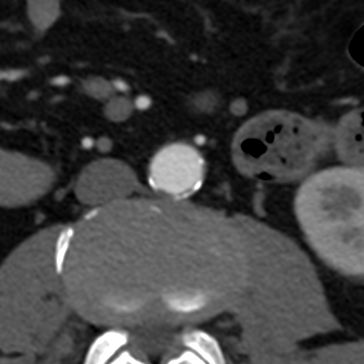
CT angiogram of the abdomen, axial slice.
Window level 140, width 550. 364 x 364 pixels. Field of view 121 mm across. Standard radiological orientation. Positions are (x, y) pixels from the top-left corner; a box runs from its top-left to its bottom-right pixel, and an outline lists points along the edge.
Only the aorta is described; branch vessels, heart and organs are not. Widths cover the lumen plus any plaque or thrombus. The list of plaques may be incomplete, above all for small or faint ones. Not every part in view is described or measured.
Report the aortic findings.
Abdominal aorta (150, 145)-(201, 198): single lumen, without aneurysm or stenosis, diameter about 17 mm. Wall calcification: (151, 181), along the right posterior wall; (197, 185), on the left posterior side.